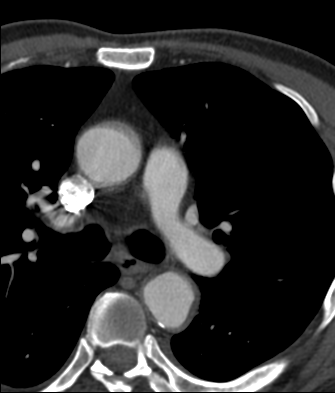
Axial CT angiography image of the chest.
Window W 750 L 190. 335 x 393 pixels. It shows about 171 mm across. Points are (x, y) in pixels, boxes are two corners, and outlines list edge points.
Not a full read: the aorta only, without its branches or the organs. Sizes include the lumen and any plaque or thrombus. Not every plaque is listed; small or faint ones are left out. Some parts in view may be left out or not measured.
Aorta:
Ascending aorta outline (96, 127) (119, 128) (138, 142) (137, 166) (121, 181) (106, 185) (95, 184) (81, 169) (77, 157) (77, 144) (86, 132): single lumen, without aneurysm or stenosis, diameter about 31 mm.
Descending thoracic aorta outline (159, 267) (172, 267) (183, 272) (189, 275) (197, 286) (197, 308) (192, 317) (184, 324) (161, 326) (145, 302) (145, 281) (148, 275): non-enhancing wall thickening beside the lumen, measuring 32 by 27 mm. Lumen: outline (167, 272) (176, 274) (185, 280) (193, 294) (185, 319) (177, 326) (165, 326) (164, 320) (156, 318) (144, 298) (145, 286) (151, 280), 75% of the cross-section. Wall thickening: outline (159, 267) (172, 267) (189, 275) (197, 286) (197, 294) (194, 295) (191, 286) (185, 279) (171, 271) (162, 273) (146, 283) (148, 275), along the anterior wall; (193, 307), on the left posterior side. Calcified plaque: (160, 323), on the right posterior side.
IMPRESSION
Non-enhancing wall thickening of the descending thoracic aorta. Calcified plaque.